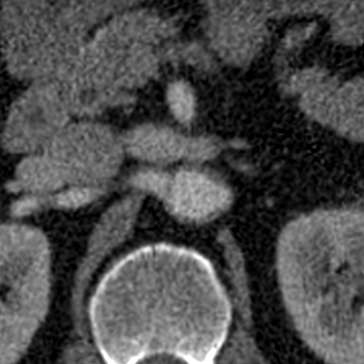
CT angiography of the abdomen, axial slice.
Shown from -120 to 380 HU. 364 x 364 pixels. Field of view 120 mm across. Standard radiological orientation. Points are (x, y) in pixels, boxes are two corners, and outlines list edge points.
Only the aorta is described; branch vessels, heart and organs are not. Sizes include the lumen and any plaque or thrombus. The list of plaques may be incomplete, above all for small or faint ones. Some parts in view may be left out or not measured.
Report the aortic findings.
Abdominal aorta: outline (189, 163) (208, 167) (223, 180) (223, 189) (217, 197) (219, 213) (209, 221) (178, 217) (159, 194) (159, 178)
- finding: no aneurysm, dissection or stenosis
- size: about 20 mm across
- lumen: outline (181, 171) (203, 174) (219, 187) (213, 211) (198, 218) (174, 212) (169, 202) (171, 181)
- non-calcified wall material: (209, 173), on the left anterior side